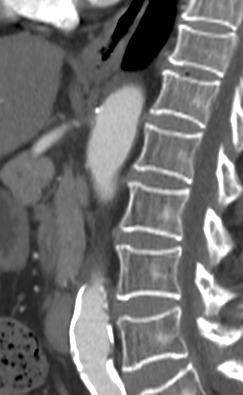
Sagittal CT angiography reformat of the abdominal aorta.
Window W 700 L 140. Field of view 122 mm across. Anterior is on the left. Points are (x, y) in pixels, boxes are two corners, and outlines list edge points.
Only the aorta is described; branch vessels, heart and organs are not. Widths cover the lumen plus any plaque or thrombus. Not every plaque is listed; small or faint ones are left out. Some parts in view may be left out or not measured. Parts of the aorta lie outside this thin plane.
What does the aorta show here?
Abdominal aorta: outline (127, 74) (140, 77) (146, 89) (141, 90) (138, 138) (119, 168) (121, 191) (115, 203) (106, 203) (87, 168) (88, 141) (94, 109) (109, 96) (109, 85)
- finding: not aneurysmal, dissected or narrowed
- size: greatest width here about 22 mm
- non-calcified plaque or thrombus: (113, 200); (118, 183); (130, 79)
- calcified plaque: (97, 110)
Abdominal aorta: (69, 251)-(114, 371)
- finding: no aneurysm, dissection or stenosis
- size: up to about 22 mm wide on this picture
- lumen: outline (98, 276) (103, 279) (100, 289) (103, 294) (103, 307) (107, 311) (108, 323) (105, 326) (112, 351) (107, 355) (104, 371) (83, 371) (80, 361) (80, 339) (75, 322) (80, 314) (83, 293) (92, 279)
- non-calcified plaque or thrombus: outline (91, 251) (104, 252) (106, 255) (104, 259) (107, 261) (105, 266) (108, 271) (104, 277) (98, 275) (92, 277) (87, 283) (81, 284) (78, 277) (79, 270) (86, 261) (84, 258)
- calcified plaque: (76, 359); (109, 365); (111, 336)